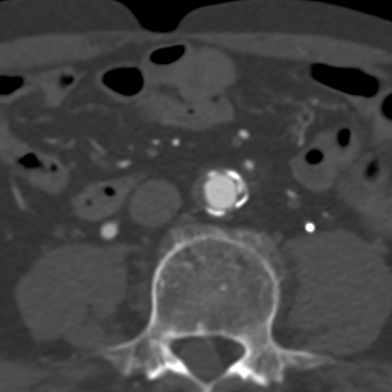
Axial CT angiography image of the abdomen.
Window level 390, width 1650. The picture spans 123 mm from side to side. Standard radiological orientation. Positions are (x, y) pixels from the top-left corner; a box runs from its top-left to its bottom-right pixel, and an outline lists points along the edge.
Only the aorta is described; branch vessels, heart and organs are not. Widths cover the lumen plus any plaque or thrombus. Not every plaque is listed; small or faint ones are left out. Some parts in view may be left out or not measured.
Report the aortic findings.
Abdominal aorta (197, 169)-(247, 217): luminal narrowing, measuring 16 by 15 mm. Patent lumen: outline (218, 176) (232, 182) (236, 197) (231, 209) (217, 209) (205, 199) (203, 184), taking 45% of the vessel's area. Calcified plaque: (218, 213), along the posterior wall; (234, 175), along the left anterior wall.